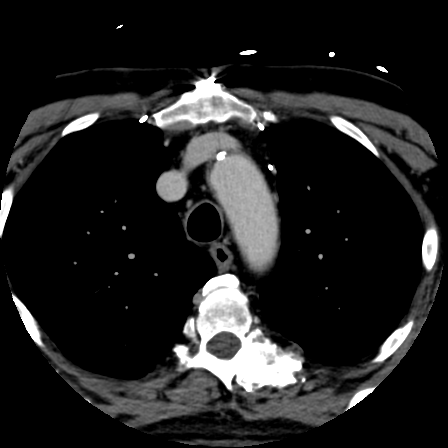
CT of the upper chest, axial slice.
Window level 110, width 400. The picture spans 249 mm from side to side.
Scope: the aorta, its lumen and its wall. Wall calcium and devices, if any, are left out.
Aortic parts shown: aortic arch.
Contrast-enhanced, venous phase. The aortic blood measures about 170 HU.